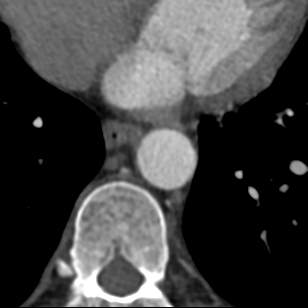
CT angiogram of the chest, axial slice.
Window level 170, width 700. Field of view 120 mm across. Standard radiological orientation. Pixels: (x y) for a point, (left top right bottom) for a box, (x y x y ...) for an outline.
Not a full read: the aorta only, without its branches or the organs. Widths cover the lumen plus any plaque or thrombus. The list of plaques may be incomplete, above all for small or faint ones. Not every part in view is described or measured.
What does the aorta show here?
Descending aorta (138 129 195 188): not aneurysmal, dissected or narrowed, about 23 mm across.